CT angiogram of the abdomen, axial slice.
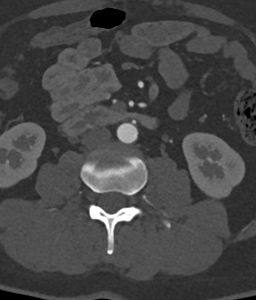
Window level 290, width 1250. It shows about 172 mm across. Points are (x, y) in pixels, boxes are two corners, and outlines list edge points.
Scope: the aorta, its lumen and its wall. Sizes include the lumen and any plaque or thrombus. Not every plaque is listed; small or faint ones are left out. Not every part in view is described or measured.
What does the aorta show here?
Abdominal aorta: (118, 124)-(136, 141)
- finding: unremarkable
- size: about 13 mm across